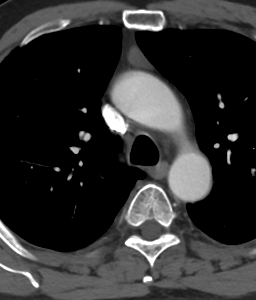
Axial CT angiography image of the upper chest.
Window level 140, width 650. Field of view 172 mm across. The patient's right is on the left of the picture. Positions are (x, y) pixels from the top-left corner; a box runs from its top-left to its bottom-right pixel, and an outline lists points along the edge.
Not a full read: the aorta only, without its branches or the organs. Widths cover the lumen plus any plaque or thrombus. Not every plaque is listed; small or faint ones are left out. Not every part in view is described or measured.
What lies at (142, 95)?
Patent lumen of the aortic arch.
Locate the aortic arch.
(113, 73)-(179, 129).
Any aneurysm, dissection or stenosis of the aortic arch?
No aneurysm, dissection or stenosis.
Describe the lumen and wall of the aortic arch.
Patent lumen: about 280 HU.
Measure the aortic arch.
About 31 mm wide, cut at a slant.
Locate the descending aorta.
(169, 154)-(208, 199).
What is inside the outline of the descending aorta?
Patent lumen: about 280 HU.
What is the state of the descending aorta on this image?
No aneurysm, dissection or stenosis.
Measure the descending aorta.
Short axis about 27 mm (oblique cut).